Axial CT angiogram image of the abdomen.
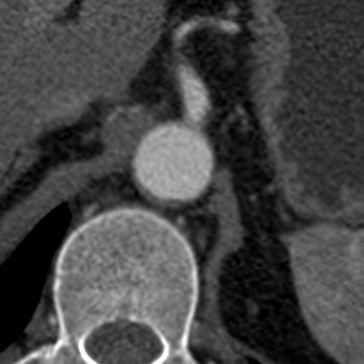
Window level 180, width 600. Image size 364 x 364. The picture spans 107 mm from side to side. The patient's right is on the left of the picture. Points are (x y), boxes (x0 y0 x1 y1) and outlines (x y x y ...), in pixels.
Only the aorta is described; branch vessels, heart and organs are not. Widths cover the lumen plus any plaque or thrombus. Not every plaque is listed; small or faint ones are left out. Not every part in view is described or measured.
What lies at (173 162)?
Patent lumen of the abdominal aorta.
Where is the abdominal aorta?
Outline (166 125 196 132 210 152 208 178 194 197 160 197 136 175 136 155 143 139).
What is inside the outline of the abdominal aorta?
Patent lumen: near 260 HU.
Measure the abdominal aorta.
Measuring 22 by 22 mm.
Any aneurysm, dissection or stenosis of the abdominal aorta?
Single lumen, without aneurysm or stenosis.